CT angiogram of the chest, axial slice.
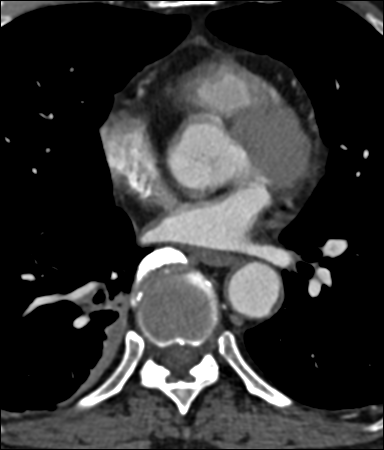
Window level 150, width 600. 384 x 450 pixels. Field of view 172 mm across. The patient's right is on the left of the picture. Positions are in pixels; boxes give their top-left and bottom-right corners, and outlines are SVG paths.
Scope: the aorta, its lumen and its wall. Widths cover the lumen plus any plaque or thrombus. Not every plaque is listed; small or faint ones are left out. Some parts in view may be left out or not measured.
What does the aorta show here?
Proximal ascending aorta x1=171 y1=125 x2=246 y2=186: no aneurysm, dissection or stenosis, short axis about 27 mm (oblique cut). Patent lumen: near 250 HU.
Descending thoracic aorta x1=227 y1=263 x2=282 y2=315: not aneurysmal, dissected or narrowed, diameter about 25 mm. Patent lumen: near 270 HU. Non-calcified plaque or thrombus: outline M279 290H282L281 302L274 312H270Z, on the left posterior side.